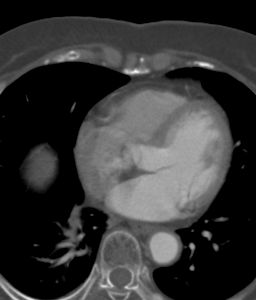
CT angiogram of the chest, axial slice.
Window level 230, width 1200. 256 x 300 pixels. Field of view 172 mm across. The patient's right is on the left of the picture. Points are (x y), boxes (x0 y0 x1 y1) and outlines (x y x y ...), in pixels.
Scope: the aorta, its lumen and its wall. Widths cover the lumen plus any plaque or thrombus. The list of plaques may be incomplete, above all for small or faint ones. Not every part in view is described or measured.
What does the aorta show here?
Descending thoracic aorta (148 232 180 264): no aneurysm, dissection or stenosis, about 22 mm across. Contrast-filled lumen: near 420 HU.